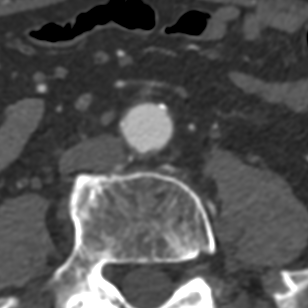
Transverse CT angiogram image through the abdomen.
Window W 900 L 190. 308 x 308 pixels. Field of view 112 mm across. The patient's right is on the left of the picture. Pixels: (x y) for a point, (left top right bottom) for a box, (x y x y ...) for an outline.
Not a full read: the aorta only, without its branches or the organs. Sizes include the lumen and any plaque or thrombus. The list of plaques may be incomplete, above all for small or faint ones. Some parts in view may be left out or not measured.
Aorta:
Abdominal aorta outline (139 104 163 104 167 108 171 134 158 149 139 151 118 129 118 121): not aneurysmal, dissected or narrowed, about 18 mm across. Wall calcification: (162 106), on the left anterior side.
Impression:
No aneurysm, dissection or stenosis here. Atherosclerosis, with calcified plaque.